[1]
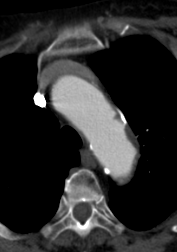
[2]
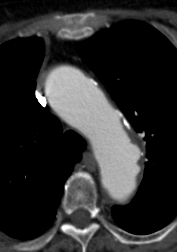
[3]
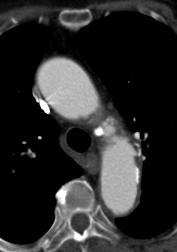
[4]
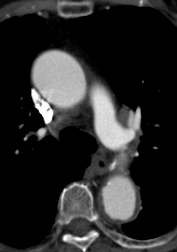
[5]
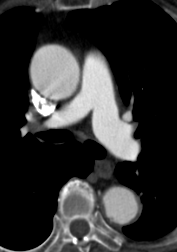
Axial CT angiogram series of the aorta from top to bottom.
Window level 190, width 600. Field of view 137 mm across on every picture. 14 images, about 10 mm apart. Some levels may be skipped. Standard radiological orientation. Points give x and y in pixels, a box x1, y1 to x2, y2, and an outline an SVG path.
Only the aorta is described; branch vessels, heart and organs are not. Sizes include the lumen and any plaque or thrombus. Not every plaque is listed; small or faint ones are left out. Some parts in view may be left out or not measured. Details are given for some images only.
Image 1. Aortic arch outline M64 76H73L84 80L97 89L123 114L127 126L132 131L138 143L137 167L132 179L128 183L119 185L103 170L100 160L89 147V141L83 131L65 114L55 108L52 99V84Z: single lumen, without aneurysm or stenosis, seen along its length, about 33 mm in width. Non-calcified plaque or thrombus: (x=122, y=180); (x=130, y=136). Calcified plaque: (x=91, y=146); (x=107, y=171); (x=123, y=118).
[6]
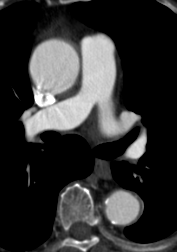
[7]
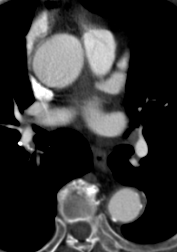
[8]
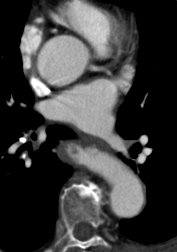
Image 7. Proximal ascending aorta x1=33 y1=34 x2=82 y2=86: mildly dilated, about 40 mm across. Descending thoracic aorta x1=107 y1=187 x2=144 y2=222: not aneurysmal, dissected or narrowed, diameter about 29 mm. Contrast-filled lumen: (x=124, y=205). Non-calcified plaque or thrombus: (x=111, y=195), on the right anterior side; (x=141, y=198), on the left anterior side. Calcified plaque: (x=114, y=219), along the right posterior wall.
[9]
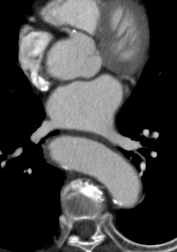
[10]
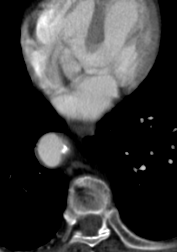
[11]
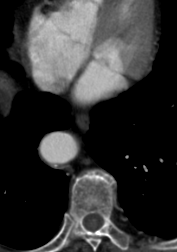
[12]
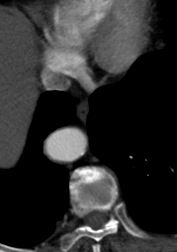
Image 11. Descending thoracic aorta x1=39 y1=132 x2=79 y2=165: not aneurysmal, dissected or narrowed, about 25 mm wide, cut at a slant. Non-calcified plaque or thrombus: (x=76, y=140), on the left anterior side.
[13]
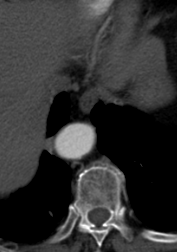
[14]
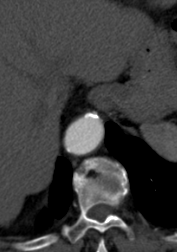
Image 14. Aorta x1=66 y1=112 x2=102 y2=153: single lumen, without aneurysm or stenosis, about 27 mm wide, cut at a slant. Calcified plaque: (x=95, y=116), on the anterior side.
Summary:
Mild dilatation of the ascending aorta, aortic arch and descending thoracic aorta, seen from images 2 to 7. No dissection or stenosis on these images. Atherosclerosis, with calcified and non-calcified wall material.